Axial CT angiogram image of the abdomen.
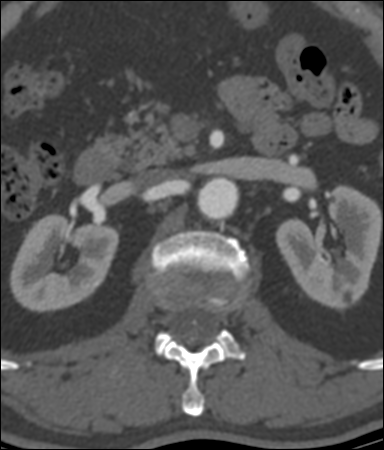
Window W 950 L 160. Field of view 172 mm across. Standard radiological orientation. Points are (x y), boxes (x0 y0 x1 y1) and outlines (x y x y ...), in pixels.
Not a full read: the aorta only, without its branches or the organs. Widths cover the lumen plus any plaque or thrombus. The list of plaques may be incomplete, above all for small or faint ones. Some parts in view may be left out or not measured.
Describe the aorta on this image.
Abdominal aorta (200 180 234 216): not aneurysmal, dissected or narrowed, measuring 17 by 16 mm.